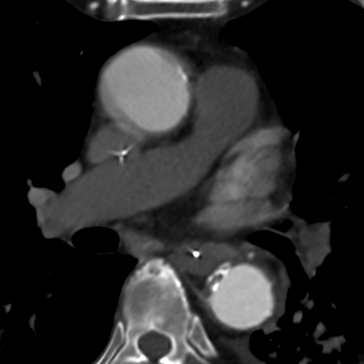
CT angiography of the chest, axial slice.
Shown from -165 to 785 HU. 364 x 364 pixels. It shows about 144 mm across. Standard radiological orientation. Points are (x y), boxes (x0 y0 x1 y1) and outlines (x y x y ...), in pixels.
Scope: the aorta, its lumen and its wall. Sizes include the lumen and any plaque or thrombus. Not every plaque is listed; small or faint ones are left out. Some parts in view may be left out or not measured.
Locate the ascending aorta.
(101 46 189 134).
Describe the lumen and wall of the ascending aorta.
Lumen: near 380 HU.
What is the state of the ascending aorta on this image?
Borderline in width, below aneurysm size; no dissection or stenosis.
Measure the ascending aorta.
About 35 mm across.
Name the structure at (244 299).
Lumen of the descending aorta.
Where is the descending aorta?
(207 261 276 328).
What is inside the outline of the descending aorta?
Lumen: near 510 HU. Calcified plaque: (215 287), on the right anterior side.
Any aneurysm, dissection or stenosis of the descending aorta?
Single lumen, without aneurysm or stenosis.
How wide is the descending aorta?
29 x 25 mm.